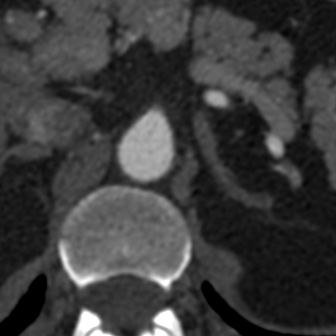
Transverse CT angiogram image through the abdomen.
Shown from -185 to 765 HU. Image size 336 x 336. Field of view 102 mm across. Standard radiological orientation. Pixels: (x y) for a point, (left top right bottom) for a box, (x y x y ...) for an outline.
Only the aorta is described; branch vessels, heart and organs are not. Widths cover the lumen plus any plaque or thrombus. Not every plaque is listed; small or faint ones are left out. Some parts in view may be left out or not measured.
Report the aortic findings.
Abdominal aorta: (117 111 174 181)
- finding: unremarkable
- size: about 17 mm wide, cut at a slant